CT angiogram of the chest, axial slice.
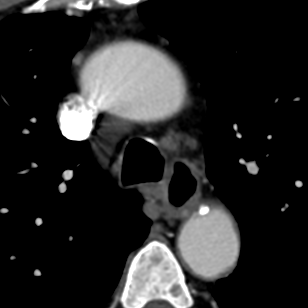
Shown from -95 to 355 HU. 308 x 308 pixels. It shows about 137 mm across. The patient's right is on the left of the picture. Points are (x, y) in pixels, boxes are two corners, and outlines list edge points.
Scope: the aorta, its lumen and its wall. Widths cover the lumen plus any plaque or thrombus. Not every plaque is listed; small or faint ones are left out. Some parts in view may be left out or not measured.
Findings:
Ascending aorta outline (121, 44) (139, 44) (154, 50) (177, 72) (181, 99) (171, 112) (161, 117) (131, 118) (116, 111) (101, 109) (84, 97) (86, 65) (107, 47): no aneurysm, dissection or stenosis, short axis about 33 mm (oblique cut). Patent lumen: near 230 HU.
Descending aorta outline (200, 204) (208, 204) (228, 219) (241, 249) (241, 260) (237, 266) (219, 278) (197, 278) (188, 272) (176, 250) (178, 238) (190, 220) (191, 213): no aneurysm, dissection or stenosis, short axis about 27 mm (oblique cut). Patent lumen: (208, 244). Non-calcified wall material: outline (238, 254) (241, 254) (241, 260) (237, 266) (225, 275) (215, 278) (217, 273) (233, 263), on the left posterior side. Calcified plaque: (204, 211), on the anterior side.
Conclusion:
No aneurysm, dissection or stenosis here. Atherosclerosis, with calcified and non-calcified wall material.